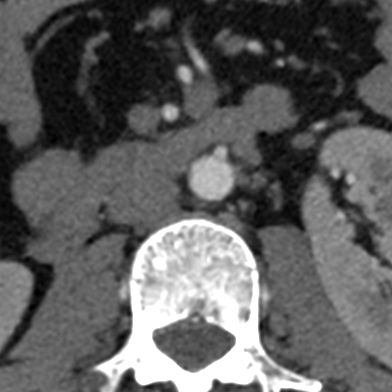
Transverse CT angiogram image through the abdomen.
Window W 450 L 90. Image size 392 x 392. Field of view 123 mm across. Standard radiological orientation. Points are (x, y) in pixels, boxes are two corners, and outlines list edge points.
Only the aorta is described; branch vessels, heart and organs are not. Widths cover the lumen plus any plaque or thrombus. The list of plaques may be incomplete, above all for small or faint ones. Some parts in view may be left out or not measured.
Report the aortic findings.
Abdominal aorta: (193, 160)-(230, 197)
- finding: single lumen, without aneurysm or stenosis
- size: measuring 13 by 12 mm
- patent lumen: near 190 HU